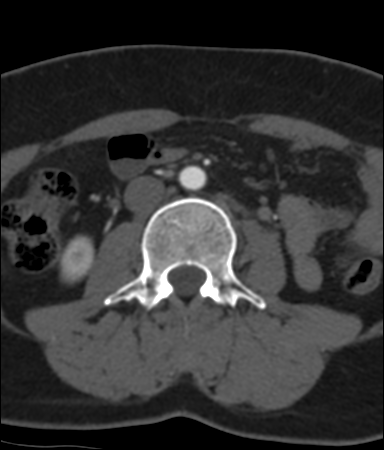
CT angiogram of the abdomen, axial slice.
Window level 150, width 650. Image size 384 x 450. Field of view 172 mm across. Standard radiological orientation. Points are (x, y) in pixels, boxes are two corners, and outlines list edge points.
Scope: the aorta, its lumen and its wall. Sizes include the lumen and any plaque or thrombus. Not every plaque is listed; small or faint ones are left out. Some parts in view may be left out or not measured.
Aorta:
Abdominal aorta outline (186, 168) (198, 168) (203, 173) (203, 182) (199, 186) (187, 186) (182, 182) (182, 172): unremarkable, measuring 10 by 8 mm. Contrast-filled lumen: about 320 HU.
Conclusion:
Normal aorta here.